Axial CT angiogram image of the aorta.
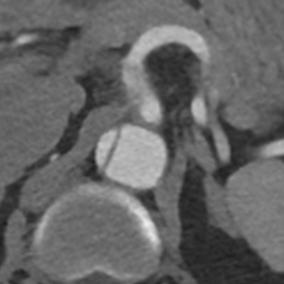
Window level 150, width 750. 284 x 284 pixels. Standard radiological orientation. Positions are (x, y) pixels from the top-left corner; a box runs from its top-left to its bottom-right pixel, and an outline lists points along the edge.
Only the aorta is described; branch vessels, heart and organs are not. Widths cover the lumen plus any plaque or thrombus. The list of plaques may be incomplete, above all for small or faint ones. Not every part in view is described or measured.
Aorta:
Aorta outline (143, 101) (153, 101) (160, 108) (158, 131) (165, 143) (167, 162) (163, 175) (153, 187) (128, 192) (106, 179) (97, 166) (95, 149) (99, 136) (107, 128) (137, 121) (141, 115) (138, 106): dissection. True lumen: outline (114, 126) (119, 129) (119, 136) (105, 159) (105, 168) (101, 170) (95, 159) (97, 141) (107, 128), along the right wall, near 300 HU. False lumen: outline (144, 101) (153, 101) (160, 108) (157, 124) (147, 125) (163, 138) (167, 157) (160, 180) (153, 187) (137, 189) (111, 181) (106, 175) (106, 159) (120, 136) (122, 124) (143, 125) (145, 119) (138, 106), about 290 HU.
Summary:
Dissection of the aorta.